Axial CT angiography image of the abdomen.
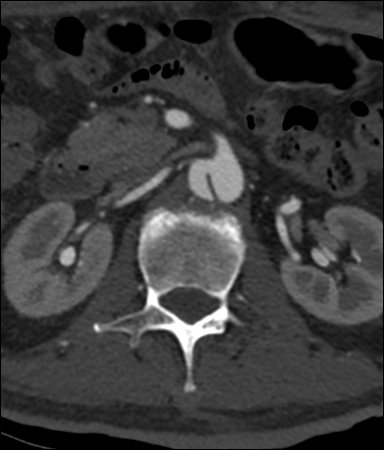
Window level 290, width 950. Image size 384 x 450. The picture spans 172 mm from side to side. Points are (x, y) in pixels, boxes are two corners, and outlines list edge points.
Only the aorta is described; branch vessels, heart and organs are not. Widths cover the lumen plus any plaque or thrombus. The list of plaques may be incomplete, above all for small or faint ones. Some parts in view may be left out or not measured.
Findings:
Abdominal aorta outline (221, 147) (231, 150) (242, 173) (242, 189) (233, 200) (201, 197) (189, 185) (189, 167) (197, 159) (213, 158): dissection, about 24 mm across. True lumen: (227, 177), on the left side, about 420 HU. False lumen: outline (197, 159) (209, 160) (210, 173) (204, 177) (212, 198) (201, 197) (189, 185) (189, 171), on the right side, near 410 HU.
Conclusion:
Dissection of the abdominal aorta.